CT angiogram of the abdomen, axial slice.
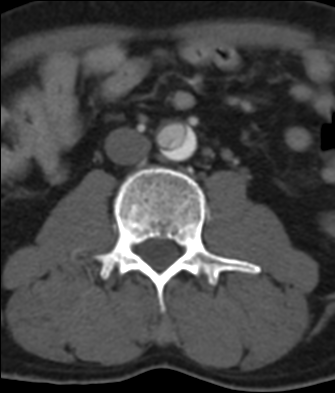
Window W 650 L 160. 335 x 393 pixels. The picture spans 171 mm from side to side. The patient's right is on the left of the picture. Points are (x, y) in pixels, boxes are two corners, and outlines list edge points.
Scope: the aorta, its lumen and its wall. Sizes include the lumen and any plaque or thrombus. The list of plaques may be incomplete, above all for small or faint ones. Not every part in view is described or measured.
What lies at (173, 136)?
True lumen of the abdominal aorta.
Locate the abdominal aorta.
(156, 121)-(195, 160).
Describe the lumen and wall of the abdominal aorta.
True lumen: (173, 136), along the right anterior wall. False lumen: outline (189, 127) (195, 136) (195, 149) (185, 159) (167, 158) (161, 151) (180, 148) (186, 139), on the left posterior side, near 330 HU.
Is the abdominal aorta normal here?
Dissection, with two lumens.
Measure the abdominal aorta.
Measuring 22 by 19 mm.